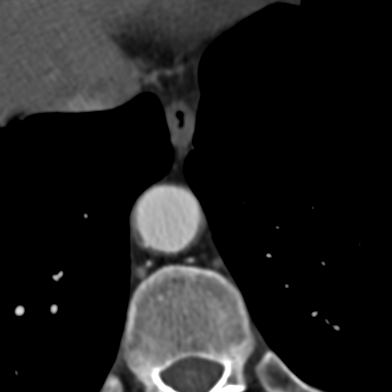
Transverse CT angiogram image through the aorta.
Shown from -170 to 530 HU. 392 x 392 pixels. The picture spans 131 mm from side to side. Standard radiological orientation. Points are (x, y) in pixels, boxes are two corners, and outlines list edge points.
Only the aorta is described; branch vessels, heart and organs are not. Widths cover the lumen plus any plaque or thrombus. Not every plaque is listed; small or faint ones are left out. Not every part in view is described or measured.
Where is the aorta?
Outline (155, 187) (183, 187) (194, 196) (198, 206) (194, 236) (178, 250) (147, 248) (135, 236) (137, 205).
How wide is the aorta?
23 x 21 mm.
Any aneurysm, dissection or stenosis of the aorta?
No aneurysm, dissection or stenosis.
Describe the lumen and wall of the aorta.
Patent lumen: near 310 HU.